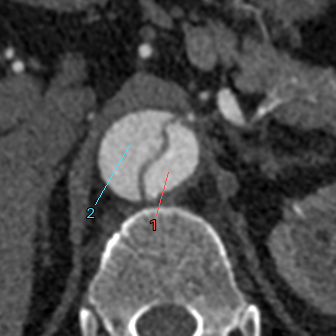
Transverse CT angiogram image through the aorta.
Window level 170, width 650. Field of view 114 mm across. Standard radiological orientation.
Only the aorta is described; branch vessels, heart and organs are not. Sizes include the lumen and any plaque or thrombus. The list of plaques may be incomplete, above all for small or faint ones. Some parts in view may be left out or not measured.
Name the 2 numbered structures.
1. True lumen of the aorta.
2. False lumen of the aorta.
Dissection of the aorta.